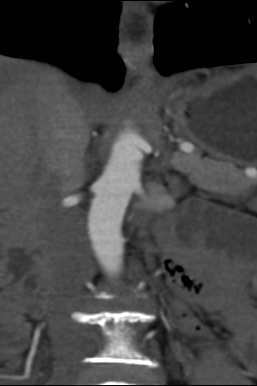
CT angiogram of the abdomen, coronal view.
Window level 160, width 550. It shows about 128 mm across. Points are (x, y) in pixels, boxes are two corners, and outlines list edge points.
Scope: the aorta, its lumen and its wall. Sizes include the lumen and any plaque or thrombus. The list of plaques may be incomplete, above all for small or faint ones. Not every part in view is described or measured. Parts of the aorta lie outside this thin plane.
FINDINGS
Abdominal aorta outline (123, 134) (138, 136) (149, 148) (141, 152) (141, 157) (136, 162) (138, 189) (134, 189) (129, 194) (119, 222) (119, 235) (122, 241) (117, 269) (107, 271) (94, 249) (94, 242) (89, 231) (89, 216) (96, 196) (93, 186) (107, 170) (112, 159) (113, 148): unremarkable, only partly in this plane.
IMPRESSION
Normal aorta here.